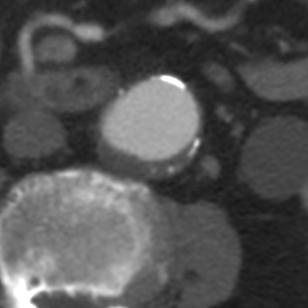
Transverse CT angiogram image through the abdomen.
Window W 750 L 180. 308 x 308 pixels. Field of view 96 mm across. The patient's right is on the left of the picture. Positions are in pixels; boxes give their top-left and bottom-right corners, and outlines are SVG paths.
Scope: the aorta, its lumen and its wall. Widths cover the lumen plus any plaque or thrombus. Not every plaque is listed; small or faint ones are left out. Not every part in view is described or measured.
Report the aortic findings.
Abdominal aorta x1=96 y1=77 x2=200 y2=177: aneurysm, 35 x 29 mm. Patent lumen: outline M158 78L184 89L191 97L197 116L195 130L173 154L141 158L134 151L117 147L104 134V125L115 106L133 88L145 82L152 84Z. Non-calcified wall material: outline M100 129L117 148L147 160L146 177L120 175L102 162L96 147V133Z, on the right posterior side; outline M197 129L200 138L193 142L195 151L185 155L189 162L184 166L175 160L172 166L163 168L168 173L165 177H156L155 160L173 155L192 140Z, on the left posterior side. Wall calcification: (x=169, y=79), along the anterior wall.